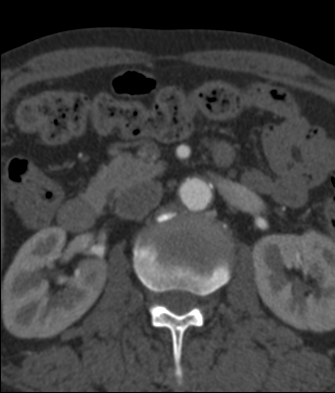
Transverse CT angiography image through the abdomen.
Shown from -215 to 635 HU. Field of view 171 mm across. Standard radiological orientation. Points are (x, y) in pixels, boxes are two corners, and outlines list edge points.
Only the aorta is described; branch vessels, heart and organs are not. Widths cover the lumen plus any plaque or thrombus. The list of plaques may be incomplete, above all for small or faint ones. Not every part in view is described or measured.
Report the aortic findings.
[{"segment": "abdominal aorta", "location": "(177, 174)-(214, 210)", "finding": "not aneurysmal, dissected or narrowed", "size": "20 x 18 mm", "contrast-filled lumen": "(196, 194)"}]